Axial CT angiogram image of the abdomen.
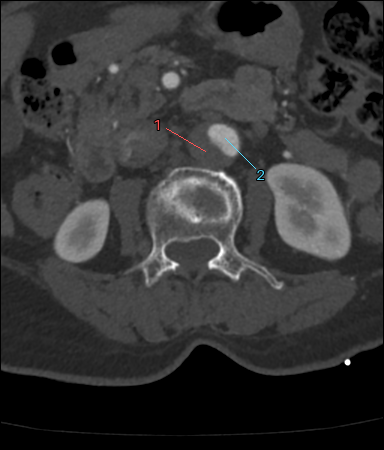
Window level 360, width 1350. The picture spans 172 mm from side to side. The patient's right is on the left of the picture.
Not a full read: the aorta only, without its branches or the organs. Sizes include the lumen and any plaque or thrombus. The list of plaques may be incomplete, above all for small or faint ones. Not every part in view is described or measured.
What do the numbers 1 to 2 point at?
1. False lumen of the abdominal aorta.
2. True lumen of the abdominal aorta.
Dissection of the abdominal aorta.